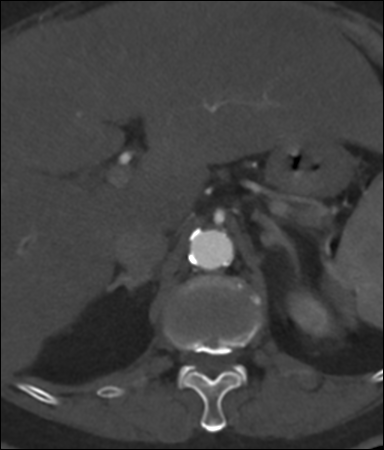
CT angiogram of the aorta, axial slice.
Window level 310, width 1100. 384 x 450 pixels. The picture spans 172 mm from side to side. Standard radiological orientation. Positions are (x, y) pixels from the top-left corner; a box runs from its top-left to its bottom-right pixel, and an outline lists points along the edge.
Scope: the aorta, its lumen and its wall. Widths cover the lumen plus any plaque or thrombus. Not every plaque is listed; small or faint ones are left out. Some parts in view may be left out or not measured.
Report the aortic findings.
Aorta (188, 228)-(233, 267): not aneurysmal, dissected or narrowed, 22 x 18 mm. Contrast-filled lumen: outline (204, 231) (222, 231) (222, 235) (230, 240) (230, 257) (221, 266) (202, 267) (195, 254) (191, 252) (191, 242), near 470 HU. Wall calcification: (192, 260), along the right posterior wall; (195, 233), along the right anterior wall.